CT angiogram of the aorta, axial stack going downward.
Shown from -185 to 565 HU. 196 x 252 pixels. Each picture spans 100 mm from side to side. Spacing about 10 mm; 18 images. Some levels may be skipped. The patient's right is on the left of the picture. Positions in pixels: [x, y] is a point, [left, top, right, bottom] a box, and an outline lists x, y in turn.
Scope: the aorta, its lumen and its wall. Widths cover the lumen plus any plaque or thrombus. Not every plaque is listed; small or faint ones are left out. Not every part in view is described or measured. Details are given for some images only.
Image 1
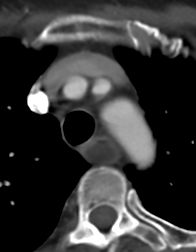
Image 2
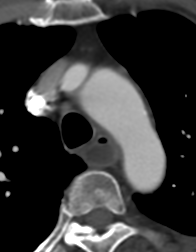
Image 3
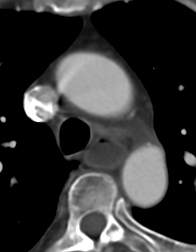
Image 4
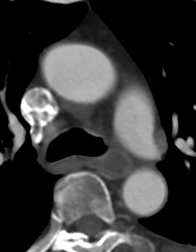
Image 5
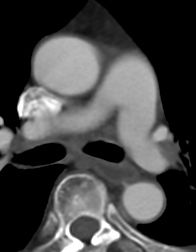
Image 3. Ascending aorta [57, 53, 131, 115]: not aneurysmal, dissected or narrowed, about 29 mm wide, cut at a slant. Descending aorta [123, 142, 165, 206]: not aneurysmal, dissected or narrowed, short axis about 22 mm (oblique cut).
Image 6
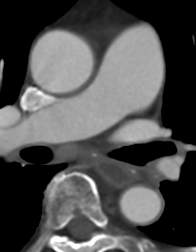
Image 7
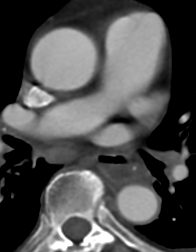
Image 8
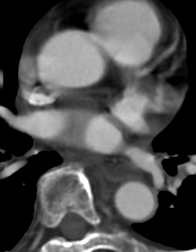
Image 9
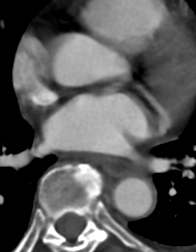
Image 6. Proximal ascending aorta [31, 31, 93, 92]: no aneurysm, dissection or stenosis, diameter about 32 mm. Descending aorta [120, 187, 160, 223]: single lumen, without aneurysm or stenosis, measuring 21 by 19 mm.
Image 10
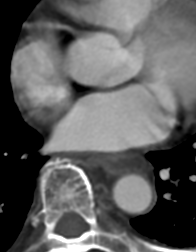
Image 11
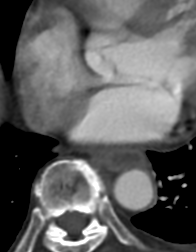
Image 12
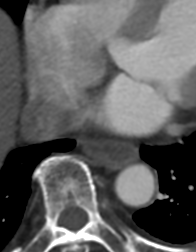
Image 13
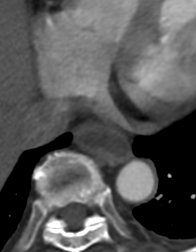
Image 10. Descending aorta [114, 175, 153, 212]: no aneurysm, dissection or stenosis, measuring 21 by 19 mm.
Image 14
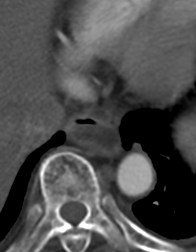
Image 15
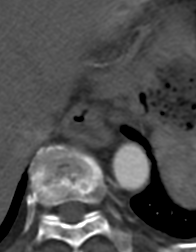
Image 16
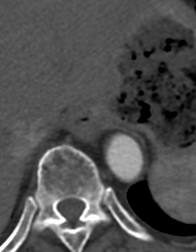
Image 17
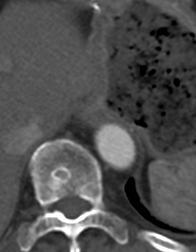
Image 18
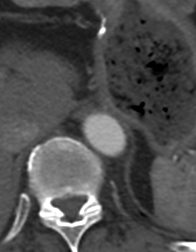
Image 14. Aorta [118, 154, 152, 194]: single lumen, without aneurysm or stenosis, measuring 21 by 18 mm.
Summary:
No aneurysm, dissection or stenosis on these images. Atherosclerosis, with non-calcified plaque or thrombus.